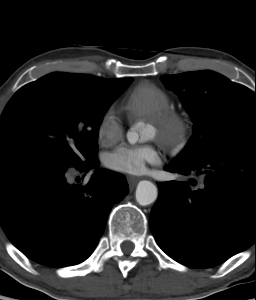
Transverse CT angiogram image through the chest.
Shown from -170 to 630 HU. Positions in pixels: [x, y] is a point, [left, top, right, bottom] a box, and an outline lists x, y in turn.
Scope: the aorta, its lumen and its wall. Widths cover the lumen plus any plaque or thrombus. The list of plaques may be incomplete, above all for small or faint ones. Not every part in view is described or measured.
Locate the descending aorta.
[136, 181, 155, 204].
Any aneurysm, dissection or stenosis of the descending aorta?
Not aneurysmal, dissected or narrowed.
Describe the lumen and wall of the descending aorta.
Contrast-filled lumen: about 390 HU.